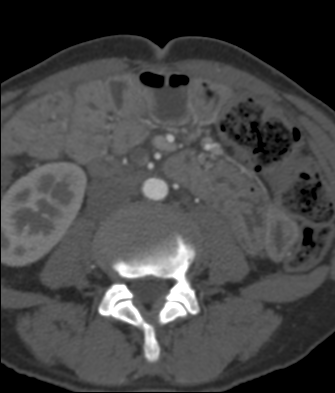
CT angiography of the abdomen, axial slice.
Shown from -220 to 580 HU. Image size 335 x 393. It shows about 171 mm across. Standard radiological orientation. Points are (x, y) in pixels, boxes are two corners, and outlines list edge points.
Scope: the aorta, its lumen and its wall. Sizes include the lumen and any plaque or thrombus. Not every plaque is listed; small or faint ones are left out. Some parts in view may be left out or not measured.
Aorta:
Abdominal aorta (143, 178)-(167, 199): normal, measuring 13 by 11 mm.
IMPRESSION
Normal aorta here.